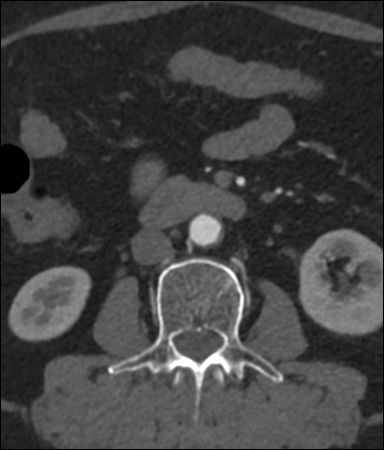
Transverse CT angiography image through the abdomen.
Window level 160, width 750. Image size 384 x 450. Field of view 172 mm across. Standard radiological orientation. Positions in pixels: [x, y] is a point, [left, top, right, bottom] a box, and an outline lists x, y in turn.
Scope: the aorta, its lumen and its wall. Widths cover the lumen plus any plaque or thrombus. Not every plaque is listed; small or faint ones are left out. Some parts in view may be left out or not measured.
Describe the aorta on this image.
Abdominal aorta [191, 216, 224, 245]: not aneurysmal, dissected or narrowed, measuring 16 by 13 mm. Lumen: outline [198, 216, 209, 216, 219, 225, 218, 234, 212, 242, 199, 243, 191, 238, 191, 223], near 340 HU.